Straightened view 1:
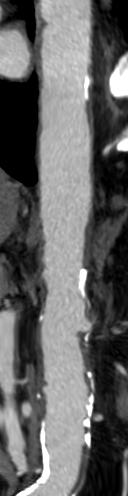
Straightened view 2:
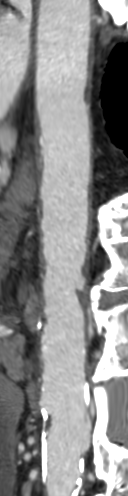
Straightened (curved planar) CT angiogram reformats of the aorta in two planes at right angles.
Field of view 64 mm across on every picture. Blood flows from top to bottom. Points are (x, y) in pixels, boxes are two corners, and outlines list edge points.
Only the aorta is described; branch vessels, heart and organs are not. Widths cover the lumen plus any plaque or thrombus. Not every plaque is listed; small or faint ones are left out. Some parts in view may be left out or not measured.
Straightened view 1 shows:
Aorta from the descending thoracic part to the abdominal part: (16, 0)-(93, 495)
- finding: mild dilatation in the abdominal part
- size: greatest width here about 27 mm
- non-calcified plaque or thrombus: outline (41, 281) (47, 282) (49, 293) (45, 301) (44, 313) (41, 312) (40, 306) (43, 300) (37, 290); outline (41, 378) (44, 378) (47, 383) (43, 388) (47, 402) (46, 416) (43, 418) (37, 401) (37, 398) (42, 395) (39, 391); outline (82, 444) (87, 447) (86, 459) (83, 462) (85, 476) (81, 477) (77, 489) (73, 490) (72, 486) (78, 474)
- calcified plaque: (46, 470); (82, 278); (86, 83); (86, 338); (86, 422); (87, 438)
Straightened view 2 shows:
Aorta from the descending thoracic part to the abdominal part: (37, 0)-(92, 495)
- finding: mildly dilated in the abdominal part
- size: up to about 26 mm wide on this picture
- non-calcified plaque or thrombus: (79, 293); (86, 95)
- calcified plaque: (44, 413); (74, 495); (87, 396)
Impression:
Mild dilatation of the abdominal aorta. Atherosclerosis, with calcified and non-calcified wall material.